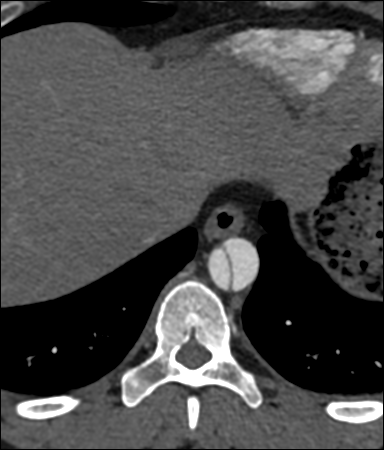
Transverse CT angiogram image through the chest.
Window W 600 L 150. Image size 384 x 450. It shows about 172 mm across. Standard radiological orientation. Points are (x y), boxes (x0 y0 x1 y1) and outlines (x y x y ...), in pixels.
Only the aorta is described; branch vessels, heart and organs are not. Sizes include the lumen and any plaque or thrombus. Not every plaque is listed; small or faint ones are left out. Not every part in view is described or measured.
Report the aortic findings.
[{"segment": "descending thoracic aorta", "location": "(210 239 257 288)", "finding": "dissection, with two lumens", "size": "about 22 mm across", "true lumen": "outline (216 249 225 252 230 273 227 288 221 287 210 272 210 257), on the right side", "false lumen": "(244 260), on the left side, about 300 HU"}]